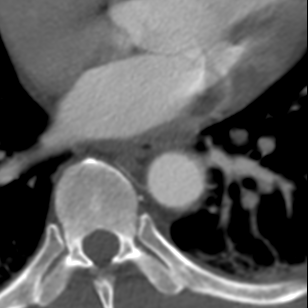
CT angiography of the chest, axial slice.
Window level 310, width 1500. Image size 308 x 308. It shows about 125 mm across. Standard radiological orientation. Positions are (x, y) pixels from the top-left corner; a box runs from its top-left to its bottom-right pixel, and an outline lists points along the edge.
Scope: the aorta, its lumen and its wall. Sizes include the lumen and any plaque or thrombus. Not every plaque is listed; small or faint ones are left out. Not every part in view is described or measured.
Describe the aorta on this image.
Descending aorta: (147, 152)-(203, 208)
- finding: unremarkable
- size: 24 x 23 mm
- lumen: near 580 HU